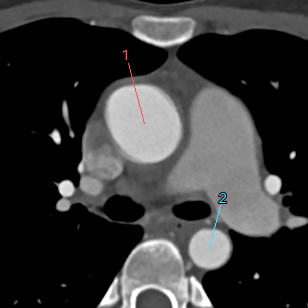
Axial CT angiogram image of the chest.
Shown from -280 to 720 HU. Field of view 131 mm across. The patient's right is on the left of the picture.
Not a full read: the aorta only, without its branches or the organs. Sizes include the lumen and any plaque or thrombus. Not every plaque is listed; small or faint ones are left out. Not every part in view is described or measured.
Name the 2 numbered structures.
1. Patent lumen of the ascending aorta.
2. Patent lumen of the descending thoracic aorta.
No aneurysm, dissection or stenosis here.